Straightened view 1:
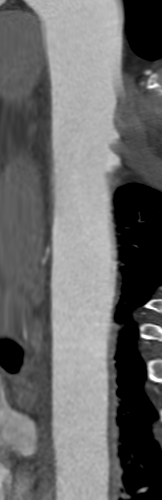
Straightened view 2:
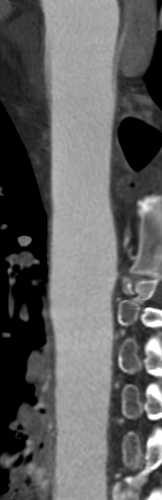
Straightened (curved planar) CT angiogram reformats of the aorta in two planes at right angles.
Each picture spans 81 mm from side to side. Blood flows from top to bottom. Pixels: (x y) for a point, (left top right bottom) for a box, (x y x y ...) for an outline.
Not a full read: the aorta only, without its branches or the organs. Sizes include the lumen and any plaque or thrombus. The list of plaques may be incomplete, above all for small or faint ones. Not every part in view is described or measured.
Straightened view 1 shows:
Aorta from the ascending part to the descending thoracic part (30 0 121 499): borderline calibre in the ascending part; not dissected or narrowed, up to about 36 mm wide on this picture. Non-calcified wall material: outline (108 363 111 364 110 371 113 374 110 384 107 382 106 366); (109 396).
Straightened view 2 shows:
Aorta from the ascending part to the descending thoracic part (42 0 118 499): single lumen, without dissection or stenosis; this cut does not show the true width, greatest width here about 34 mm. Non-calcified wall material: (53 364).
Summary:
Borderline calibre of the ascending aorta. Atherosclerosis, with non-calcified plaque or thrombus.